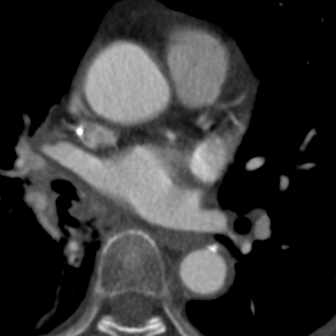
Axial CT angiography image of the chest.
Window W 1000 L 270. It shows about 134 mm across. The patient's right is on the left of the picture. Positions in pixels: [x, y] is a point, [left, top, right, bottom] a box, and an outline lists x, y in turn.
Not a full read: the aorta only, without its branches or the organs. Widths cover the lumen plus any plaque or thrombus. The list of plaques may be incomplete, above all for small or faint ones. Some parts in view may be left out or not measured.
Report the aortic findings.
[{"segment": "proximal ascending aorta", "location": "outline [115, 42, 127, 42, 140, 47, 166, 79, 168, 101, 156, 115, 137, 122, 121, 123, 98, 115, 91, 108, 84, 92, 86, 73, 96, 56]", "finding": "no aneurysm, dissection or stenosis", "size": "diameter about 33 mm"},
{"segment": "descending aorta", "location": "outline [201, 242, 219, 245, 230, 256, 233, 264, 230, 283, 211, 297, 192, 293, 179, 275, 182, 256, 193, 245]", "finding": "not aneurysmal, dissected or narrowed", "size": "measuring 22 by 22 mm", "contrast-filled lumen": "outline [206, 247, 212, 252, 216, 251, 223, 259, 225, 276, 221, 287, 214, 292, 195, 292, 182, 281, 180, 265, 191, 252]", "non-calcified wall material": "outline [222, 249, 232, 260, 233, 275, 230, 283, 217, 293, 226, 276, 226, 263, 219, 254], on the left side, about 50 HU", "wall calcification": "[213, 249], on the anterior side"}]